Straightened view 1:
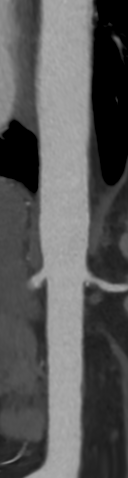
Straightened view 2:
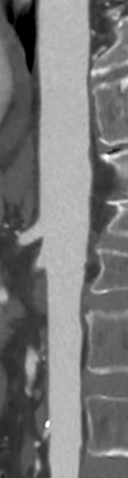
Straightened (curved planar) CT angiography reformats of the aorta in two planes at right angles.
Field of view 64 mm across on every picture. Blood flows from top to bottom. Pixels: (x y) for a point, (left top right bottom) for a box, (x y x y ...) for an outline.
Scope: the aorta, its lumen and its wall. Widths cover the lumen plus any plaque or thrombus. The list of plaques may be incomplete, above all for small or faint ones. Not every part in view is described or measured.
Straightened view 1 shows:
Aorta from the descending thoracic part to the abdominal part outline (43 0 87 0 87 131 84 141 87 227 83 255 87 276 80 284 79 444 75 477 32 475 47 464 51 420 50 294 48 279 42 273 45 256 41 234 43 158 40 119 44 109 39 76): single lumen, without aneurysm or stenosis, up to about 24 mm wide on this picture.
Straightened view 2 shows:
Aorta from the descending thoracic part to the abdominal part outline (41 0 87 2 86 157 90 179 85 260 81 267 77 312 80 443 76 477 52 477 52 435 49 425 44 423 51 415 51 370 49 274 46 267 39 264 44 236 38 235 42 215): single lumen, without aneurysm or stenosis, up to about 24 mm wide on this picture. Calcified plaque: (47 423).
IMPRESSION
No aneurysm, dissection or stenosis here. Atherosclerosis, with aortic wall calcification.